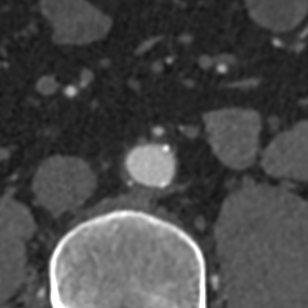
CT angiogram of the abdomen, axial slice.
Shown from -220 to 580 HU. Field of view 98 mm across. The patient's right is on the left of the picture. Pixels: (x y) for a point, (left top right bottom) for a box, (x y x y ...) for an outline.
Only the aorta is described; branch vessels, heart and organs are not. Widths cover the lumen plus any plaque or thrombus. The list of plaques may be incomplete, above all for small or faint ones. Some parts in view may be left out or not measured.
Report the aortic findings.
Abdominal aorta: (125 145 174 194)
- finding: no aneurysm, dissection or stenosis
- size: 17 x 16 mm
- contrast-filled lumen: (146 163), about 330 HU
- non-calcified wall material: (148 189), on the posterior side, about 40 HU
- wall calcification: (165 148), along the left anterior wall